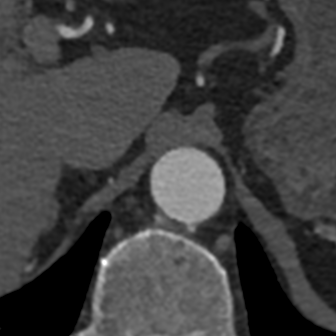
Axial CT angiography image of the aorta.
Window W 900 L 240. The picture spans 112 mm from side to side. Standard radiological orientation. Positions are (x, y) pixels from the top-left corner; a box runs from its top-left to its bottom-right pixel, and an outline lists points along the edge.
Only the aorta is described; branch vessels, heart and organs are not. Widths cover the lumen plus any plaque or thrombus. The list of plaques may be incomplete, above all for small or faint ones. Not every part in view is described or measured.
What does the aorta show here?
Aorta (153, 150)-(222, 222): not aneurysmal, dissected or narrowed, measuring 25 by 23 mm. Contrast-filled lumen: about 330 HU.